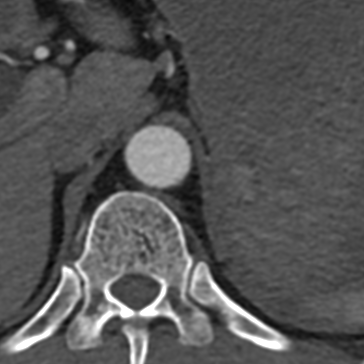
CT angiography of the aorta, axial slice.
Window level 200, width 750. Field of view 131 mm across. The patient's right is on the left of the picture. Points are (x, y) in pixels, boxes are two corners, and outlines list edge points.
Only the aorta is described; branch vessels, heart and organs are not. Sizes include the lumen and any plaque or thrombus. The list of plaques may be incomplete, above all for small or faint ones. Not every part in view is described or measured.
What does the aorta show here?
Aorta (127, 126)-(189, 186): no aneurysm, dissection or stenosis, about 22 mm across. Contrast-filled lumen: about 310 HU.